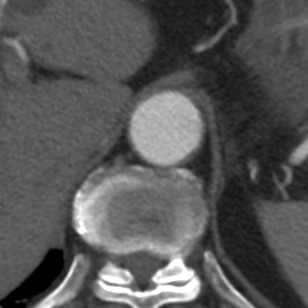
Axial CT angiography image of the aorta.
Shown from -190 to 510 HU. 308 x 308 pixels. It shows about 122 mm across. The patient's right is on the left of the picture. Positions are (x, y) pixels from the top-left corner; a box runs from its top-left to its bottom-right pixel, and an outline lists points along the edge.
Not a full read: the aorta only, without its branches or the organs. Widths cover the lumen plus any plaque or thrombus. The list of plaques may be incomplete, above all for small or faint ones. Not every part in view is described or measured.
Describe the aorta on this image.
Aorta (131, 93)-(198, 164): no aneurysm, dissection or stenosis, 28 x 27 mm. Contrast-filled lumen: about 290 HU.